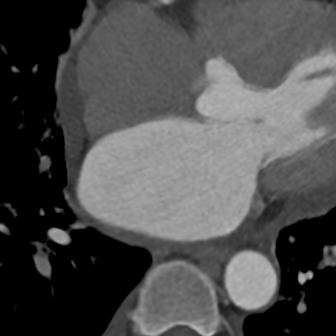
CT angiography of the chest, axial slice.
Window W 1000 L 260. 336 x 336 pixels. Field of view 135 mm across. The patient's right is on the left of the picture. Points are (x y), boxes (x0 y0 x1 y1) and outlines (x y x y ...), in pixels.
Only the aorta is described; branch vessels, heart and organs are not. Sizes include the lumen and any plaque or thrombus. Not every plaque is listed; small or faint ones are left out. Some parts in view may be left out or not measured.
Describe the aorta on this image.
Proximal ascending aorta: (212 86)
- finding: no dissection or stenosis seen
Descending thoracic aorta: (224 249 277 309)
- finding: unremarkable
- size: 24 x 21 mm